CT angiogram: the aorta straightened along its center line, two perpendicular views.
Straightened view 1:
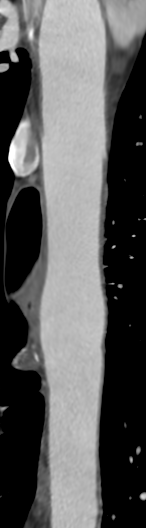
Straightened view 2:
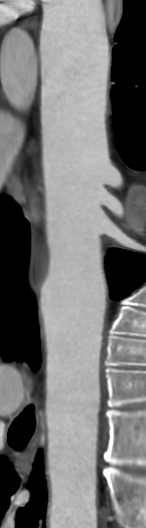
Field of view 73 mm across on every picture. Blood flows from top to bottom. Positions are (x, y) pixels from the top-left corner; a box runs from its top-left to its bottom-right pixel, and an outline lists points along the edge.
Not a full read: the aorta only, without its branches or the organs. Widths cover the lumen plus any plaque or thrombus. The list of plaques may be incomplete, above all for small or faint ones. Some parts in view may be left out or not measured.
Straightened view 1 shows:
Aorta from the ascending part to the descending thoracic part outline (46, 0) (96, 0) (104, 25) (105, 153) (101, 161) (97, 234) (104, 322) (95, 428) (94, 497) (97, 512) (94, 527) (53, 527) (52, 524) (51, 388) (40, 322) (49, 263) (42, 152) (43, 78) (39, 56): not aneurysmal, dissected or narrowed, greatest width here about 33 mm.
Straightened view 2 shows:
Aorta from the ascending part to the descending thoracic part outline (42, 0) (99, 0) (108, 49) (104, 132) (109, 163) (121, 181) (104, 186) (118, 205) (115, 212) (105, 204) (100, 208) (114, 226) (112, 236) (104, 232) (97, 238) (105, 295) (97, 363) (95, 527) (50, 527) (48, 346) (41, 309) (42, 285) (50, 266) (41, 115): not aneurysmal, dissected or narrowed, greatest width here about 34 mm.
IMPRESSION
No aneurysm, dissection or stenosis here.